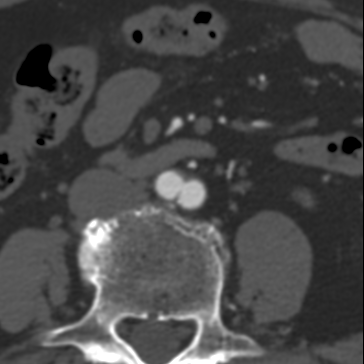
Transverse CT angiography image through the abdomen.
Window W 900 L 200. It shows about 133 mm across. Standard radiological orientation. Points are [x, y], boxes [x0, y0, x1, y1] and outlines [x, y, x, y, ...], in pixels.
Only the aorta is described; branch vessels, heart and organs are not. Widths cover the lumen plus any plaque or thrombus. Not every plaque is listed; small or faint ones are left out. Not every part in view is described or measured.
Aorta:
Abdominal aorta [156, 171, 205, 207]: without aneurysm or stenosis, at or near the bifurcation, short axis about 10 mm.
Impression:
No aneurysm, dissection or stenosis here.